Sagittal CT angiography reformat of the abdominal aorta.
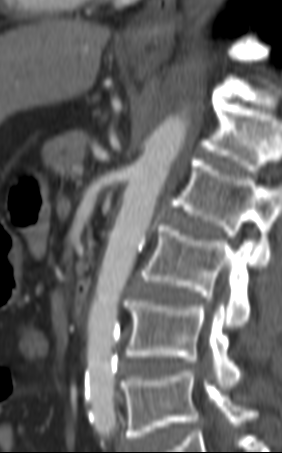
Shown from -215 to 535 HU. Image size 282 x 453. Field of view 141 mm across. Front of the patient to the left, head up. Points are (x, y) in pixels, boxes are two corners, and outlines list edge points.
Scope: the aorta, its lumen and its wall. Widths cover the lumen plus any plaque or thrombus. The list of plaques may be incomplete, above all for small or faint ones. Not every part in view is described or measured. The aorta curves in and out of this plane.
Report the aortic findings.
Aorta from the descending thoracic part to the abdominal part (82, 0)-(220, 437): non-enhancing thickening of the wall that narrows the lumen, cut off-center by this plane. Patent lumen: outline (169, 118) (183, 120) (183, 139) (158, 190) (117, 299) (108, 363) (114, 415) (108, 432) (99, 432) (90, 396) (90, 308) (109, 234) (124, 201) (128, 184) (122, 179) (124, 169) (140, 159) (145, 141). Wall thickening: (101, 256); outline (122, 182) (127, 183) (123, 201) (115, 224) (112, 229) (109, 229) (106, 216) (118, 202) (117, 196) (121, 192); outline (183, 0) (220, 0) (203, 31) (209, 39) (202, 45) (208, 57) (207, 84) (198, 134) (191, 141) (181, 178) (174, 180) (168, 194) (159, 197) (184, 139) (185, 123) (180, 117) (169, 117) (144, 141) (142, 134) (161, 81) (189, 34) (184, 27) (188, 21). Calcified plaque: (87, 392); (91, 417); (114, 362); (117, 332); (140, 247).